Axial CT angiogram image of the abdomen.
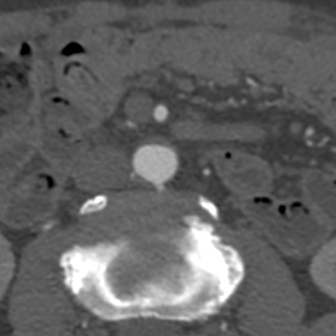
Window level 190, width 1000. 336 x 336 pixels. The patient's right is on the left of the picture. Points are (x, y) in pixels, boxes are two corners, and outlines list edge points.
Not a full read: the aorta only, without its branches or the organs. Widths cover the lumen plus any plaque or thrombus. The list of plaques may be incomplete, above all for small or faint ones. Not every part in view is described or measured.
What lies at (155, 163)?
Lumen of the abdominal aorta.
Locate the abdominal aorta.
(134, 145)-(177, 183).
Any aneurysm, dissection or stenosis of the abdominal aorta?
No aneurysm, dissection or stenosis.
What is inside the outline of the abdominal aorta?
Lumen: about 360 HU.